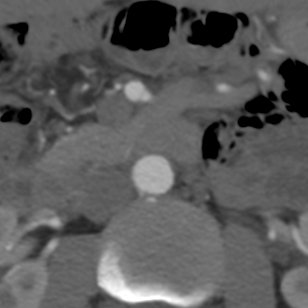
CT angiography of the abdomen, axial slice.
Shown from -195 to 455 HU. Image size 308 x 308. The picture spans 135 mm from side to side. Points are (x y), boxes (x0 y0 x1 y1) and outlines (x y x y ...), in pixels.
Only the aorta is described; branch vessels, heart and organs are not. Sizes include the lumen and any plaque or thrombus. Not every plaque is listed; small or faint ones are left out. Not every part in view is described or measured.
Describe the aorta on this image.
Abdominal aorta: outline (145 157 160 157 167 162 171 182 164 191 142 190 137 185 134 170)
- finding: unremarkable
- size: measuring 17 by 15 mm
- patent lumen: near 240 HU